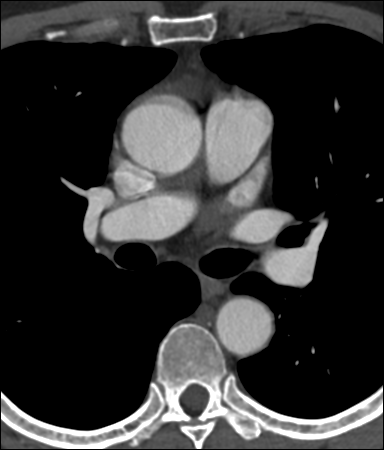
Transverse CT angiogram image through the chest.
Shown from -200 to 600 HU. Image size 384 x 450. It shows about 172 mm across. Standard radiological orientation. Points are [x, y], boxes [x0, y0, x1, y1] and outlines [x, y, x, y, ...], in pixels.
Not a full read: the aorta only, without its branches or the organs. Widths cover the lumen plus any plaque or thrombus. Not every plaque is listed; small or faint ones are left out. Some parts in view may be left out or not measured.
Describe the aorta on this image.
[{"segment": "ascending aorta", "location": "[125, 98, 200, 171]", "finding": "not aneurysmal, dissected or narrowed", "size": "diameter about 33 mm"},
{"segment": "descending aorta", "location": "[218, 300, 269, 351]", "finding": "not aneurysmal, dissected or narrowed", "size": "23 x 23 mm"}]